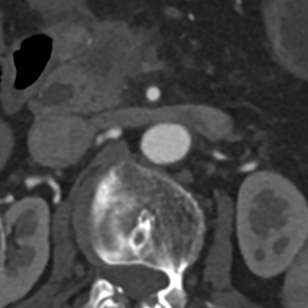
CT angiogram of the abdomen, axial slice.
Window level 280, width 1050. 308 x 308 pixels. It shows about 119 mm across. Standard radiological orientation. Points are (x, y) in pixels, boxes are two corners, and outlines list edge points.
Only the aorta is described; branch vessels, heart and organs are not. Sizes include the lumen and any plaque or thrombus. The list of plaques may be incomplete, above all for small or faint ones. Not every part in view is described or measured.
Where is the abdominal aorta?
Outline (160, 125) (176, 125) (187, 134) (187, 149) (178, 158) (153, 160) (144, 152) (144, 136).
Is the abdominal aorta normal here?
Single lumen, without aneurysm or stenosis.
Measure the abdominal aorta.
About 14 mm wide, cut at a slant.
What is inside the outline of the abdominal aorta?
Patent lumen: about 460 HU.